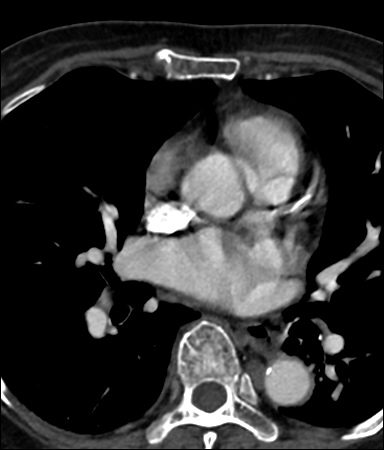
CT angiography of the chest, axial slice.
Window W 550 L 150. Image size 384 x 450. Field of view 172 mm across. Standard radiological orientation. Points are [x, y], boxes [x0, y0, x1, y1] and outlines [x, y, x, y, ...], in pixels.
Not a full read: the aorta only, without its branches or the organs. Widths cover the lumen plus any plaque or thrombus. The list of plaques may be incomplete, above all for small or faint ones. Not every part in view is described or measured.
Findings:
Descending aorta [266, 362, 309, 402]: single lumen, without aneurysm or stenosis, measuring 20 by 18 mm. Patent lumen: about 250 HU. Calcified plaque: [269, 370], along the right anterior wall.
Impression:
No aneurysm, dissection or stenosis here. Atherosclerosis, with calcified plaque.